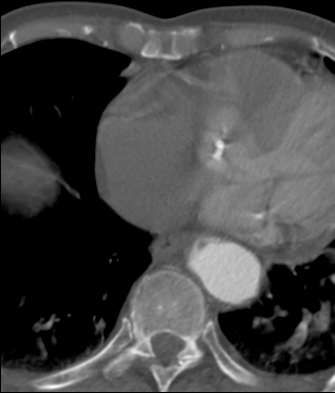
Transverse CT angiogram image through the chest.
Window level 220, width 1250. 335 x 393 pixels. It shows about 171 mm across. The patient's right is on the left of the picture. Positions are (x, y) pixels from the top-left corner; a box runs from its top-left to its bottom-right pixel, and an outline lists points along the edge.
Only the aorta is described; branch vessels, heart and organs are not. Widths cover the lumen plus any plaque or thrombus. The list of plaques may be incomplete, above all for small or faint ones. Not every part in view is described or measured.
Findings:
Descending thoracic aorta (189, 238)-(260, 303): no aneurysm, dissection or stenosis, short axis about 29 mm (oblique cut). Contrast-filled lumen: about 510 HU.
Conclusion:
No aneurysm, dissection or stenosis here.